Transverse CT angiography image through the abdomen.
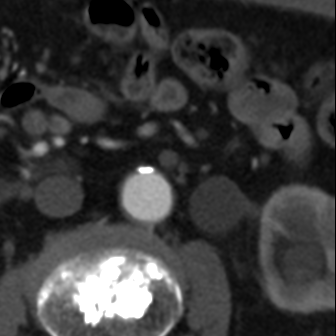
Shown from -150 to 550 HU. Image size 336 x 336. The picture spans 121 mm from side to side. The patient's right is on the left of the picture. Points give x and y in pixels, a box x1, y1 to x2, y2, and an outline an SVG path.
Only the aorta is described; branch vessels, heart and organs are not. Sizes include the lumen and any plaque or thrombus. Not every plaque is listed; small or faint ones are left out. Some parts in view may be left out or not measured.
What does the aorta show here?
Abdominal aorta x1=125 y1=167 x2=169 y2=219: not aneurysmal, dissected or narrowed, 19 x 16 mm. Wall calcification: (x=145, y=170), along the anterior wall.